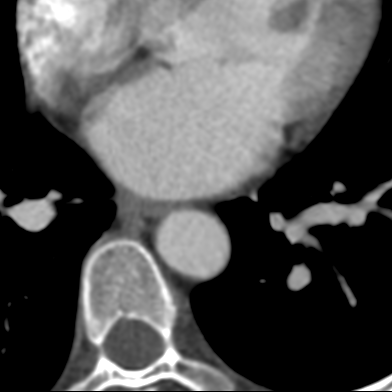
CT angiography of the chest, axial slice.
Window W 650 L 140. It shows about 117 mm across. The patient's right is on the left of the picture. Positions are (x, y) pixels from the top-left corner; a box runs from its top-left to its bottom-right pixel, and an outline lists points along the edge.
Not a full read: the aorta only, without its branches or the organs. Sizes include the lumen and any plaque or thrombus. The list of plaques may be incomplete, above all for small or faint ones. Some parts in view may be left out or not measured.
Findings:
Descending thoracic aorta (157, 211)-(226, 277): normal, measuring 22 by 19 mm.
Impression:
Normal aorta here.